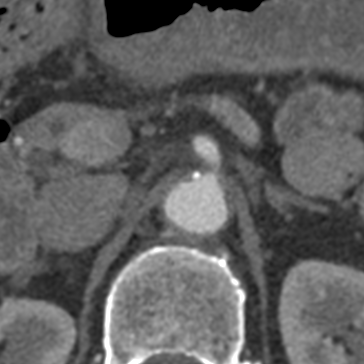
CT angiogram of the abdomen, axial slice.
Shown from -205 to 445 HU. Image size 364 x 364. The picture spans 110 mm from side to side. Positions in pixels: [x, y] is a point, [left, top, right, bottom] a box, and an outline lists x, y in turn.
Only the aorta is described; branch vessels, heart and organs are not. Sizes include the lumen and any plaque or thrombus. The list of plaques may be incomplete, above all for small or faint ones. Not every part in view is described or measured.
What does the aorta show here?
[{"segment": "abdominal aorta", "location": "[167, 178, 226, 231]", "finding": "single lumen, without aneurysm or stenosis", "size": "19 x 16 mm", "contrast-filled lumen": "about 260 HU"}]